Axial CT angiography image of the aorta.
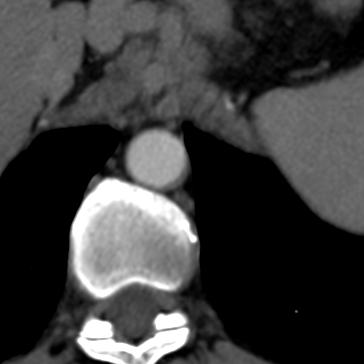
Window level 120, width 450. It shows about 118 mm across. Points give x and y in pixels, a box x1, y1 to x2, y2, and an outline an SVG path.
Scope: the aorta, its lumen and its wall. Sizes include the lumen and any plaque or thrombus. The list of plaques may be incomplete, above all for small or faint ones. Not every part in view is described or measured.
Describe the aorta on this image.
[{"segment": "aorta", "location": "outline M148 132H167L182 145L188 157V170L177 183L154 185L140 181L131 172L129 151Z", "finding": "single lumen, without aneurysm or stenosis", "size": "diameter about 19 mm"}]